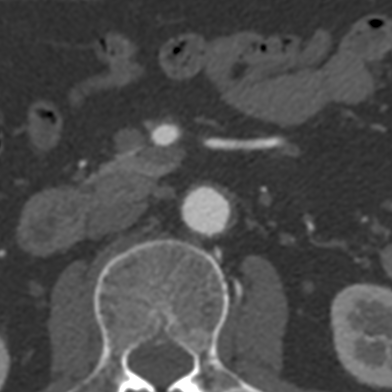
Transverse CT angiography image through the abdomen.
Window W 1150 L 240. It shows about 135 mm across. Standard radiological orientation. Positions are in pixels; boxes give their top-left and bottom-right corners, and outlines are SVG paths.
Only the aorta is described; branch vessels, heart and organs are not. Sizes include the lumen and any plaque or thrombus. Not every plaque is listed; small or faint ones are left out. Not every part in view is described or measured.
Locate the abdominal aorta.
x1=183 y1=180 x2=236 y2=234.
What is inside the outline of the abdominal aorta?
Patent lumen: outline M203 186L213 188L229 204V215L220 232L203 234L193 230L183 218L185 198Z.
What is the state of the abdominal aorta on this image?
Not aneurysmal, dissected or narrowed.
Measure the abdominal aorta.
Measuring 20 by 18 mm.